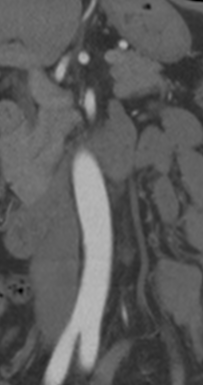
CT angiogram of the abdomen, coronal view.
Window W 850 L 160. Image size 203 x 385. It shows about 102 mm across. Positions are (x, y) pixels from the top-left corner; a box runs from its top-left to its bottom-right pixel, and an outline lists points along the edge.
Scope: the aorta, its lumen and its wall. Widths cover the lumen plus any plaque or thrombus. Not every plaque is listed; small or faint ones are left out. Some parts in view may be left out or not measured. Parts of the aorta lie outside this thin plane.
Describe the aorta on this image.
Abdominal aorta outline (79, 156) (89, 156) (98, 169) (108, 209) (111, 245) (108, 257) (107, 287) (99, 319) (98, 336) (64, 336) (76, 308) (86, 262) (84, 230) (74, 185) (74, 164): no aneurysm, dissection or stenosis, greatest width here about 14 mm.